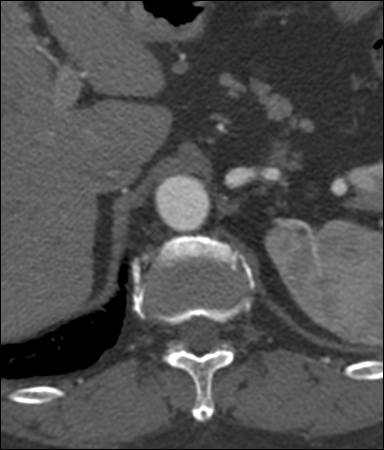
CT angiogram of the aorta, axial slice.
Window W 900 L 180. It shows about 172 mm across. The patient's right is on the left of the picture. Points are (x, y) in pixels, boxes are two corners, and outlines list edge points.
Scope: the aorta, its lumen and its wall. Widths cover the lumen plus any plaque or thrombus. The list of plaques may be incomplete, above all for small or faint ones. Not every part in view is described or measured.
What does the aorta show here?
Aorta outline (176, 177) (196, 182) (206, 195) (204, 215) (193, 228) (174, 227) (162, 215) (158, 192) (167, 180): no aneurysm, dissection or stenosis, 24 x 21 mm. Lumen: about 320 HU.